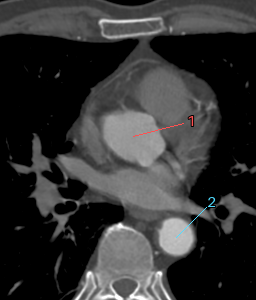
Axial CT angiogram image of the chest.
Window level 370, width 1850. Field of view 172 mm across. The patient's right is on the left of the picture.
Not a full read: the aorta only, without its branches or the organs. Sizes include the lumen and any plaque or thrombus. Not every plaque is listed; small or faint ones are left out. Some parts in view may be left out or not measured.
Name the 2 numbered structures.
1. Lumen of the proximal ascending aorta.
2. Lumen of the descending thoracic aorta.
No dissection or stenosis here.